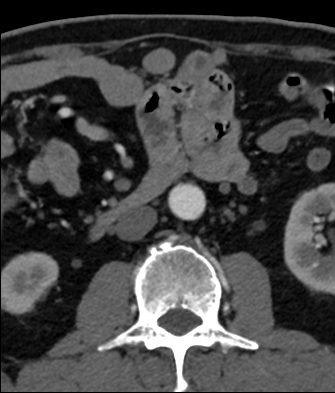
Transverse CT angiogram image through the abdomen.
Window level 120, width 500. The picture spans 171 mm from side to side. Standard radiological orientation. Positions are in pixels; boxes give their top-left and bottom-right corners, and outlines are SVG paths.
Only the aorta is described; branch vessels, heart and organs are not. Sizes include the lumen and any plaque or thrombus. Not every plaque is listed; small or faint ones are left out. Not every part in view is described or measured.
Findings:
Abdominal aorta x1=169 y1=185 x2=203 y2=218: no aneurysm, dissection or stenosis, measuring 19 by 17 mm.
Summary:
No aneurysm, dissection or stenosis here.